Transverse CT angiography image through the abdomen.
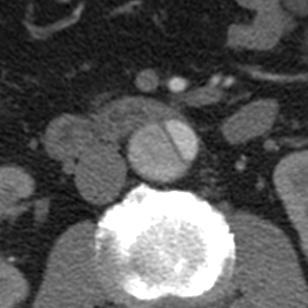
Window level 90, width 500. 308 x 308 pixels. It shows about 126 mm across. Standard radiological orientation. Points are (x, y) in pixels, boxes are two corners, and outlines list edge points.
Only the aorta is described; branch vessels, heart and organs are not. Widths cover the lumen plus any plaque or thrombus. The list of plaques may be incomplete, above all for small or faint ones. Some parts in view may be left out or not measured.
Aorta:
Abdominal aorta (130, 120)-(197, 179): dissection, measuring 28 by 24 mm. True lumen: outline (169, 120) (181, 121) (196, 136) (197, 150) (187, 162) (180, 156) (177, 146) (167, 133) (164, 122), along the left anterior wall. False lumen: (160, 167), along the right posterior wall, near 130 HU.
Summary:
Dissection of the abdominal aorta.